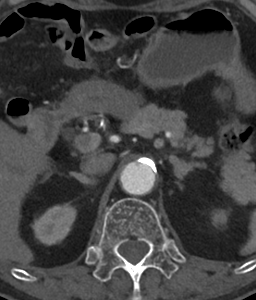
CT angiography of the abdomen, axial slice.
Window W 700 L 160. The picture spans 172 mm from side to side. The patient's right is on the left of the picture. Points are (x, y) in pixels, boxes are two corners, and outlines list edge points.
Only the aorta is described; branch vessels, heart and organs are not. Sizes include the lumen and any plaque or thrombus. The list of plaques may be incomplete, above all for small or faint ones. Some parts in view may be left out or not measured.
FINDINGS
Abdominal aorta (122, 157)-(155, 193): single lumen, without aneurysm or stenosis, short axis about 21 mm (oblique cut). Wall calcification: (149, 162), on the left anterior side.
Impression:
No aneurysm, dissection or stenosis here. Atherosclerosis, with aortic wall calcification.